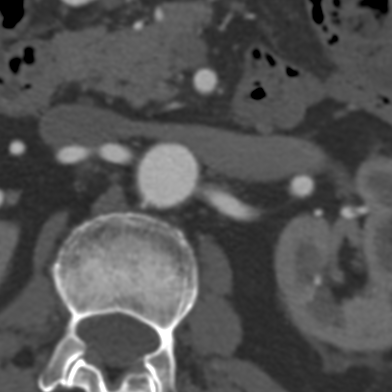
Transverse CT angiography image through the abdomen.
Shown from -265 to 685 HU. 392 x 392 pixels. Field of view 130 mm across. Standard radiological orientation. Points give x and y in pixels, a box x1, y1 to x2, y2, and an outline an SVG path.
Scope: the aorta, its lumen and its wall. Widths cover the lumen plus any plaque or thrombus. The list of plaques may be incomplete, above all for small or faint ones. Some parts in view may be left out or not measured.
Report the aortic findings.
Abdominal aorta x1=137 y1=143 x2=199 y2=206: no aneurysm, dissection or stenosis, 22 x 20 mm.